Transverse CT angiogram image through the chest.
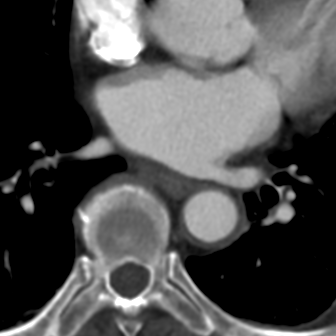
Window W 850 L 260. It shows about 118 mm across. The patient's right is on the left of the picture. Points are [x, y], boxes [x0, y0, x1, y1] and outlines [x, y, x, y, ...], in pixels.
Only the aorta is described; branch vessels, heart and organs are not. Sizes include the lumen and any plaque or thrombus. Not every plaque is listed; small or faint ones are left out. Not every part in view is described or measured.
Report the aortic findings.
Descending thoracic aorta [183, 189, 236, 242]: not aneurysmal, dissected or narrowed, diameter about 19 mm. Contrast-filled lumen: about 410 HU.